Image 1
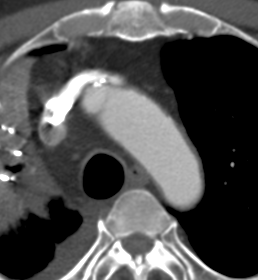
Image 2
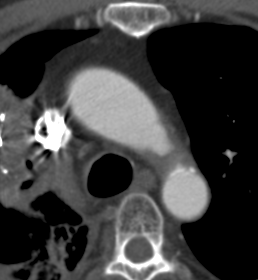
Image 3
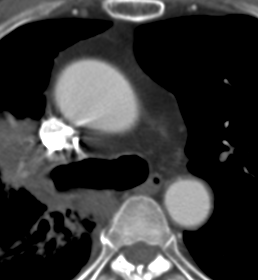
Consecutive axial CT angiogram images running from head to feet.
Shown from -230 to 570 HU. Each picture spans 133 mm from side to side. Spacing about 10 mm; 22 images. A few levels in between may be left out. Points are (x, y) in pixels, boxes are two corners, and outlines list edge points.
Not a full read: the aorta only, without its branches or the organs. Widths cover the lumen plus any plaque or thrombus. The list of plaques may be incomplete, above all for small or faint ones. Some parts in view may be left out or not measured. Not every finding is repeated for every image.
Image 2. Ascending aorta outline (88, 69) (106, 69) (114, 72) (132, 82) (145, 95) (154, 107) (158, 122) (166, 133) (168, 150) (164, 154) (159, 154) (147, 147) (134, 147) (109, 138) (90, 129) (73, 113) (73, 109) (68, 103) (69, 88) (73, 80): no aneurysm, dissection or stenosis, seen along its length, about 31 mm in width. Descending aorta outline (177, 165) (191, 165) (205, 184) (206, 203) (197, 215) (179, 217) (164, 202) (165, 175): no aneurysm, dissection or stenosis, short axis about 23 mm (oblique cut).
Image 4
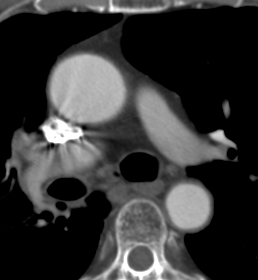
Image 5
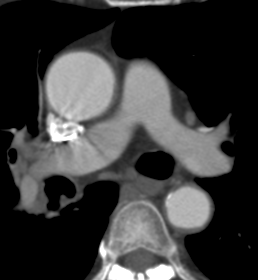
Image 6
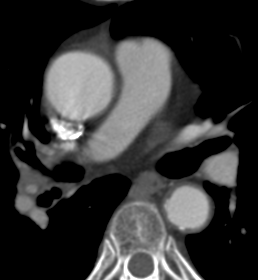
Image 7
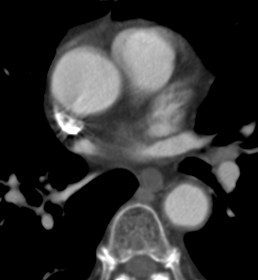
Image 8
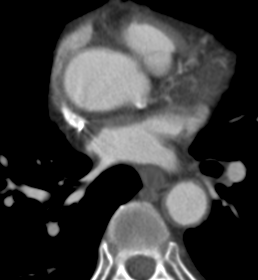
Image 4. Ascending aorta outline (82, 54) (95, 55) (106, 60) (119, 72) (123, 81) (124, 101) (106, 119) (71, 120) (64, 116) (52, 102) (50, 87) (55, 68) (65, 59): slightly wide (borderline), with no dissection or stenosis, diameter about 37 mm. Descending aorta outline (178, 185) (198, 186) (206, 193) (208, 214) (201, 225) (193, 228) (181, 228) (174, 224) (170, 218) (167, 198): single lumen, without aneurysm or stenosis, measuring 24 by 22 mm.
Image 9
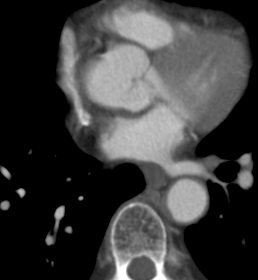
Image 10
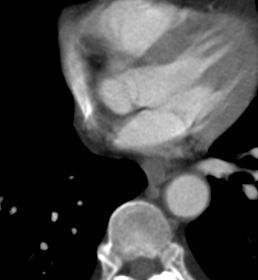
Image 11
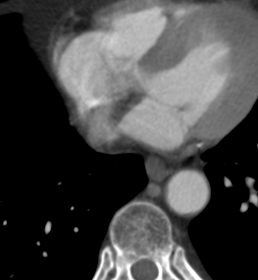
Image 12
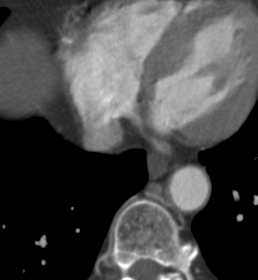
Image 9. Descending aorta outline (184, 178) (196, 180) (203, 186) (206, 203) (203, 210) (192, 220) (176, 221) (168, 215) (164, 208) (163, 198) (179, 180): not aneurysmal, dissected or narrowed, 24 x 20 mm. Non-calcified plaque or thrombus: (165, 202), on the right side.
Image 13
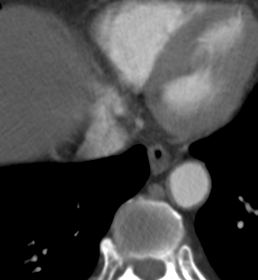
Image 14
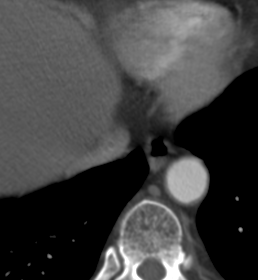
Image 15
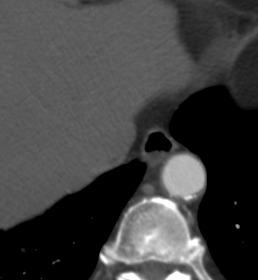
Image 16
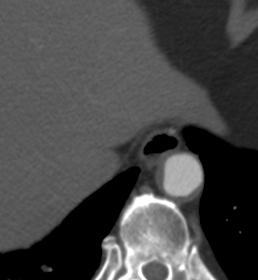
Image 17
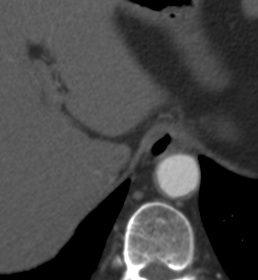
Image 16. Descending aorta outline (170, 152) (191, 156) (201, 170) (202, 185) (188, 199) (169, 197) (156, 182) (155, 165): no aneurysm, dissection or stenosis, diameter about 25 mm. Patent lumen: (182, 175). Non-calcified plaque or thrombus: (159, 168), along the right wall.
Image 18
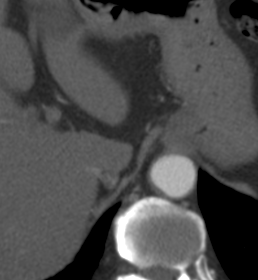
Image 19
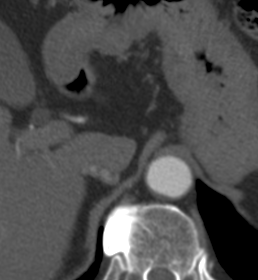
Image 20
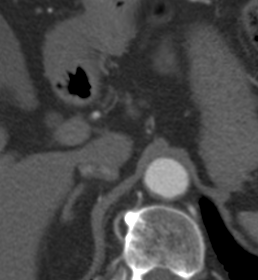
Image 20. Aorta outline (156, 159) (172, 159) (184, 169) (186, 185) (178, 197) (159, 199) (146, 189) (145, 177) (148, 166): single lumen, without aneurysm or stenosis, about 22 mm across.
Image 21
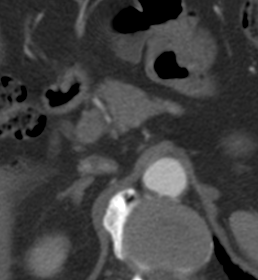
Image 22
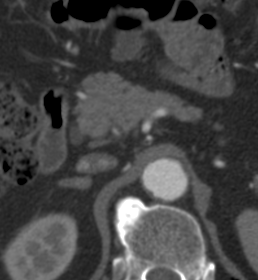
Image 22. Aorta outline (160, 159) (175, 160) (186, 177) (185, 189) (169, 201) (151, 197) (146, 192) (143, 182) (143, 172) (147, 165): no aneurysm, dissection or stenosis, about 22 mm across.
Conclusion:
Borderline calibre of the ascending aorta, seen from images 4 to 7. No dissection or stenosis on these images. Atherosclerosis, with calcified plaque and non-calcified plaque or thrombus.